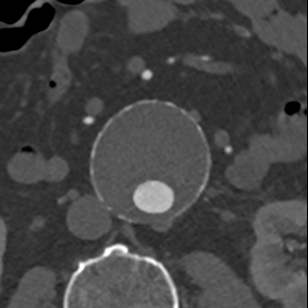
CT angiography of the abdomen, axial slice.
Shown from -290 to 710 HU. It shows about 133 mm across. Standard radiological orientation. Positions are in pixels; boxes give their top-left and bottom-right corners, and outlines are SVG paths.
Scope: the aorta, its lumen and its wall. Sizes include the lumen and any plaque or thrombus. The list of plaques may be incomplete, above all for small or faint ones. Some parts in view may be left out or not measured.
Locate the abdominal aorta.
x1=91 y1=102 x2=209 y2=221.
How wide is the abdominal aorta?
Measuring 53 by 49 mm.
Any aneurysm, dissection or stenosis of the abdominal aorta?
Aneurysmal.
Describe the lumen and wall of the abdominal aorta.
Patent lumen: (x=153, y=197), on the posterior side, near 400 HU. Non-calcified plaque or thrombus: outline M148 105L177 113L196 132L202 148V172L191 194L174 208L172 189L163 182L149 180L139 185L132 199L143 211L136 213L121 207L102 188L94 159L102 132L113 119L127 110Z, about 50 HU.